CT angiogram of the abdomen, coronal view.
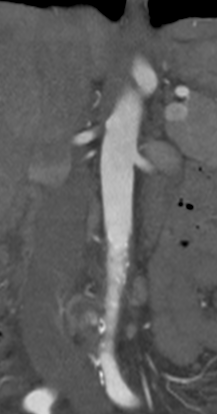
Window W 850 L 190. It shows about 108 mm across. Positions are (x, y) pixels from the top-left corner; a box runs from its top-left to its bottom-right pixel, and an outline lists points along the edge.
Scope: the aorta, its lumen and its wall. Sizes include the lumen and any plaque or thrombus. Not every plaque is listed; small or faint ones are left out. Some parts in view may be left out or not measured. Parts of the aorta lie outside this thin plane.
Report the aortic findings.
Abdominal aorta: outline (127, 93) (139, 95) (135, 137) (139, 160) (131, 166) (128, 247) (132, 252) (125, 256) (131, 265) (126, 268) (128, 280) (120, 285) (112, 332) (88, 332) (84, 327) (87, 319) (69, 311) (77, 301) (107, 300) (110, 274) (103, 253) (110, 244) (101, 154) (107, 120)
- finding: not aneurysmal, dissected or narrowed
- size: only partly in this plane
- non-calcified plaque or thrombus: outline (77, 301) (102, 301) (106, 304) (103, 315) (93, 321) (95, 323) (94, 332) (88, 332) (85, 329) (84, 326) (89, 322) (86, 317) (70, 314) (69, 311); (105, 255); (129, 250)
- wall calcification: (102, 329)